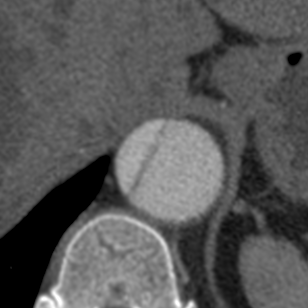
CT angiogram of the aorta, axial slice.
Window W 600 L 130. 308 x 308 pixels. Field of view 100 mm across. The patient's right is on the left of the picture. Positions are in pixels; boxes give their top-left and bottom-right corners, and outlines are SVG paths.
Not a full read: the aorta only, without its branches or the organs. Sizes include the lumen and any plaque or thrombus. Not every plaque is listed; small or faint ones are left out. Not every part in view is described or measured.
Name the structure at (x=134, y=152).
True lumen of the aorta.
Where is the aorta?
x1=117 y1=120 x2=220 y2=218.
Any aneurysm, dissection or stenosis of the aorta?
Dissection, with two lumens.
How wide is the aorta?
34 x 31 mm.
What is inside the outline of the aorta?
True lumen: outline M155 120L162 121L158 135L139 162L129 189L125 190L117 174L119 152L137 130Z, along the right anterior wall. False lumen: outline M170 122L196 128L220 154L214 193L209 195L207 189L201 195L205 205L198 204L197 213L184 218L157 216L136 199Z, near 200 HU.